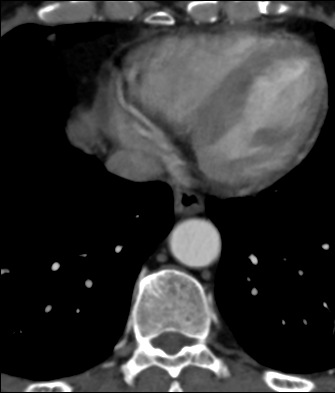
Transverse CT angiogram image through the chest.
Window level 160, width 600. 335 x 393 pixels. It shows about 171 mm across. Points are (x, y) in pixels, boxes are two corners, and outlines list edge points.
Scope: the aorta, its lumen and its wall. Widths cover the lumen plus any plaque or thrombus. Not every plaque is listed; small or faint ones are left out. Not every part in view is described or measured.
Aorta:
Descending aorta (172, 220)-(218, 265): no aneurysm, dissection or stenosis, measuring 25 by 24 mm.
Summary:
No aneurysm, dissection or stenosis here.